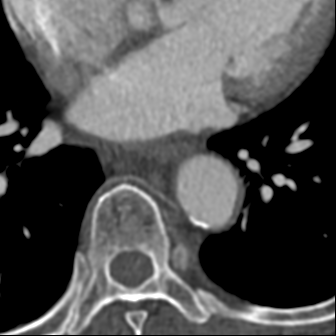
Transverse CT angiography image through the chest.
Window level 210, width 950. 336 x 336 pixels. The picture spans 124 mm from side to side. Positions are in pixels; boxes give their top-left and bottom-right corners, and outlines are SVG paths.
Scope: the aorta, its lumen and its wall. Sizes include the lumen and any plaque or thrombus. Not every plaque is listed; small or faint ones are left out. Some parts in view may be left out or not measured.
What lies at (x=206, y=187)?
Patent lumen of the descending thoracic aorta.
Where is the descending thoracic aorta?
Outline M194 156L217 158L243 185V202L239 211L224 226H198L187 217L176 195L178 171Z.
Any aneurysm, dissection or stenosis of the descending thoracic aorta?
No aneurysm, dissection or stenosis.
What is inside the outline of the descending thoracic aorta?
Patent lumen: about 330 HU. Non-calcified plaque or thrombus: (x=239, y=200), on the left side. Calcified plaque: (x=204, y=225), on the posterior side.
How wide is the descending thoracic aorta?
Short axis about 24 mm (oblique cut).